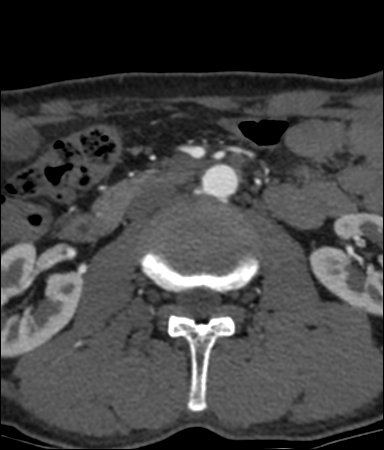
CT angiography of the abdomen, axial slice.
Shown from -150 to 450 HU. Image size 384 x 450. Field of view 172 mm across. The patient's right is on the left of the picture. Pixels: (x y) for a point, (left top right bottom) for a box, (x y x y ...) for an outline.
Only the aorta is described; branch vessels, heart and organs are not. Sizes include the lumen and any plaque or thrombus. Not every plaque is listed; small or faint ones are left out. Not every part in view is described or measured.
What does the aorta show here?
Abdominal aorta (201 165 237 198): not aneurysmal, dissected or narrowed, 17 x 15 mm. Contrast-filled lumen: about 320 HU.